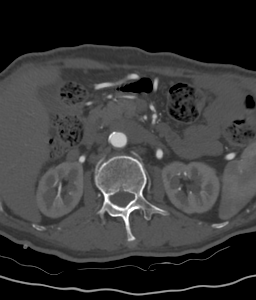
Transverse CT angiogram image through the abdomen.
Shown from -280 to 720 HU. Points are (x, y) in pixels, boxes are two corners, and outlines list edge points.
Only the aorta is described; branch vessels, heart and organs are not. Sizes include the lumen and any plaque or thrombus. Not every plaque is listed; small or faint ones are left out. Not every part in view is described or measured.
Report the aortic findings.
Abdominal aorta (108, 131)-(126, 147): no aneurysm, dissection or stenosis. Calcified plaque: (114, 133), along the right anterior wall.